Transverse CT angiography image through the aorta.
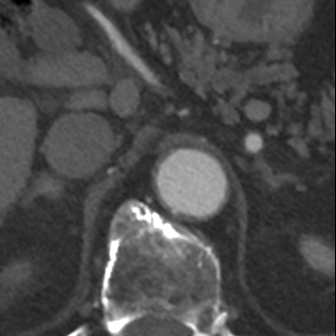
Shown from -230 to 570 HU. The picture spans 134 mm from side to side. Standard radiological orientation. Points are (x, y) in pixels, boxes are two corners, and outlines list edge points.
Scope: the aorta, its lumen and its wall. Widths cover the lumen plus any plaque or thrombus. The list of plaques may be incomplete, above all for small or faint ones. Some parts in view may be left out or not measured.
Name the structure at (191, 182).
Contrast-filled lumen of the aorta.
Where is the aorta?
Outline (180, 150) (204, 154) (221, 171) (224, 179) (222, 197) (210, 212) (195, 215) (175, 210) (161, 193) (158, 185) (159, 171).
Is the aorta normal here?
Wider than usual; no dissection or stenosis.
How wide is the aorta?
Measuring 27 by 25 mm.
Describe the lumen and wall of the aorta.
Contrast-filled lumen: near 290 HU.